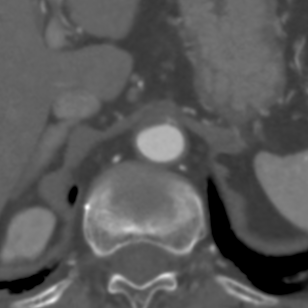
Transverse CT angiogram image through the aorta.
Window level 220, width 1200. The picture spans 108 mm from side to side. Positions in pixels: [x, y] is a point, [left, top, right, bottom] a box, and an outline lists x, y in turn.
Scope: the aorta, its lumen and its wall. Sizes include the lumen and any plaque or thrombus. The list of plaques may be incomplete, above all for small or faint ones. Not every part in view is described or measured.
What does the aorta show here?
Aorta [136, 115, 188, 162]: not aneurysmal, dissected or narrowed, about 18 mm across. Contrast-filled lumen: outline [166, 124, 181, 133, 183, 150, 171, 160, 151, 160, 139, 150, 137, 135, 146, 128]. Non-calcified wall material: outline [149, 115, 171, 117, 178, 125, 166, 122, 137, 131, 136, 127], on the anterior side.